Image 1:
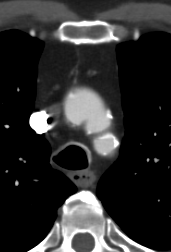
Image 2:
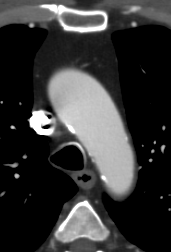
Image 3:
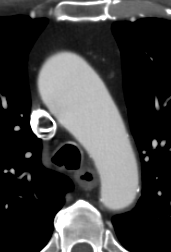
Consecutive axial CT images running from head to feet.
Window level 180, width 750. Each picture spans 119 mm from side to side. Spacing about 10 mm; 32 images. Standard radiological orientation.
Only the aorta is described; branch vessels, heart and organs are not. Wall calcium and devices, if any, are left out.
Images 1-3 pass through the aortic arch.
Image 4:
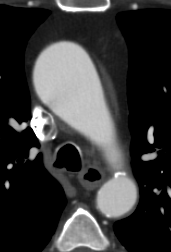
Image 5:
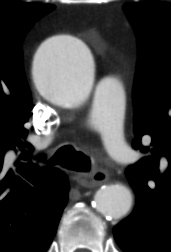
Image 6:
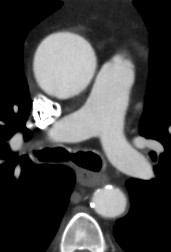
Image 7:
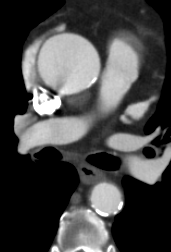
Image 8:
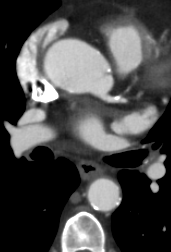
Images 4 to 8: ascending aorta and descending thoracic aorta.
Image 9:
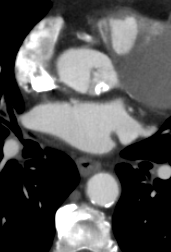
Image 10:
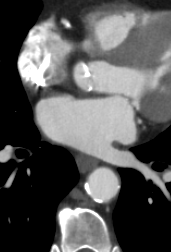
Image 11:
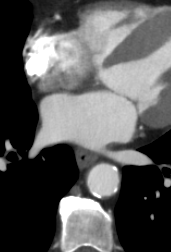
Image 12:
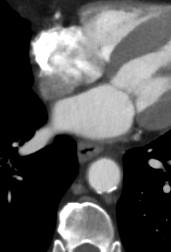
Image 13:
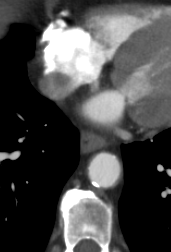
Images 9-13 pass through the proximal ascending aorta and descending thoracic aorta.
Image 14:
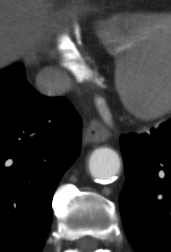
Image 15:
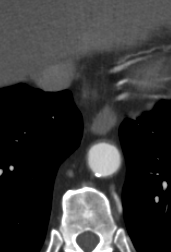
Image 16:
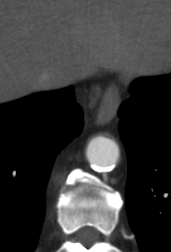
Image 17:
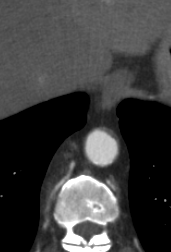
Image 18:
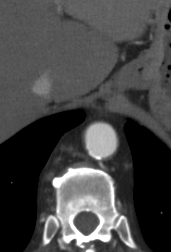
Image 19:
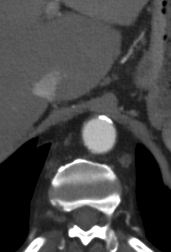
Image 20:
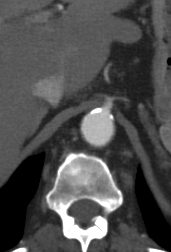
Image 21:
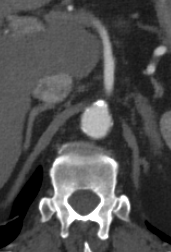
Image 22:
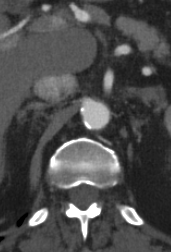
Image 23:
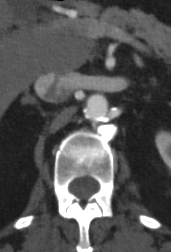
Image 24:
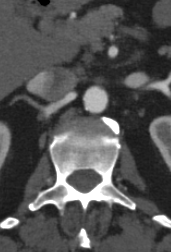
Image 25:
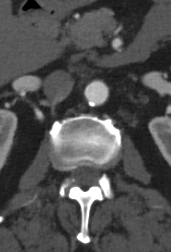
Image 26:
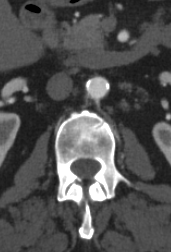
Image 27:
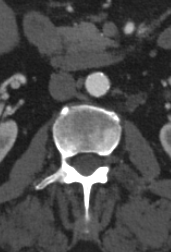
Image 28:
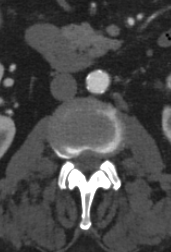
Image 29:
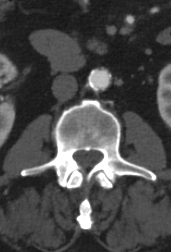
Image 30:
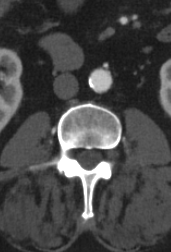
Images 26 to 30: abdominal aorta.
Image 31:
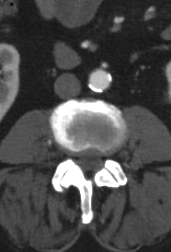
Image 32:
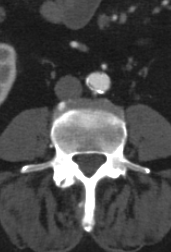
Images 31-32 pass through the abdominal aorta and aortic bifurcation.
IMPRESSION
Contrast-enhanced, arterial phase. Attenuation in the aorta is near 360 HU. No aneurysm or dissection; normal aorta or age-related change in a patient over 70.